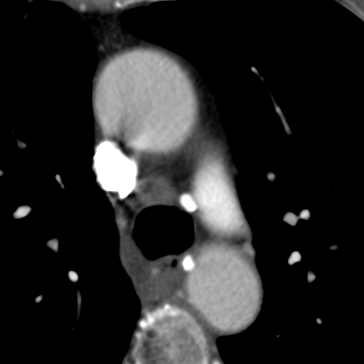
Axial CT angiography image of the chest.
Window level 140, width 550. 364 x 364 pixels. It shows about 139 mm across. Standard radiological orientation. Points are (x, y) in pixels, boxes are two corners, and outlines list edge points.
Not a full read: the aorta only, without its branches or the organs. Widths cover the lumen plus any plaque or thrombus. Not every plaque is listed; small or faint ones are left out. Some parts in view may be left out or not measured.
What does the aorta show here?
Ascending aorta outline (134, 50) (147, 50) (168, 57) (191, 86) (194, 99) (191, 128) (182, 142) (168, 151) (136, 151) (129, 144) (129, 128) (125, 124) (114, 135) (106, 135) (102, 131) (95, 106) (99, 78) (111, 61): slightly wide (borderline), with no dissection or stenosis, diameter about 39 mm.
Descending aorta outline (213, 245) (233, 250) (249, 266) (256, 279) (257, 307) (252, 317) (238, 329) (213, 326) (188, 299) (188, 274) (183, 270) (183, 261) (187, 257) (197, 257) (206, 246): single lumen, without aneurysm or stenosis, short axis about 26 mm (oblique cut). Wall calcification: (187, 263), on the right anterior side.